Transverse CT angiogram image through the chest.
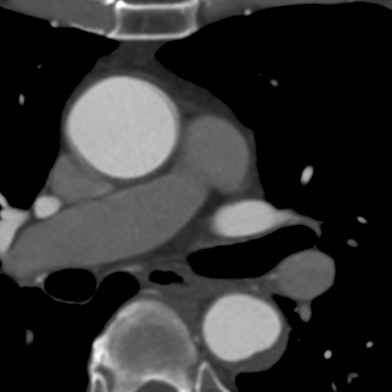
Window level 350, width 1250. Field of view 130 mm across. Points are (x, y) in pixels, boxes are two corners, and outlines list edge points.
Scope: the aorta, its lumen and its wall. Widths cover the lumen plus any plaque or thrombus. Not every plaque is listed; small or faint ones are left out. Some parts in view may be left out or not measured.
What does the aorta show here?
Ascending aorta (65, 76)-(177, 178): slightly wide (borderline), with no dissection or stenosis, measuring 37 by 34 mm.
Descending aorta (202, 294)-(286, 371): non-enhancing wall thickening beside the lumen, diameter about 27 mm. Wall thickening: outline (281, 331) (286, 332) (284, 344) (267, 365) (251, 371) (232, 367) (233, 362) (267, 350), on the left posterior side.